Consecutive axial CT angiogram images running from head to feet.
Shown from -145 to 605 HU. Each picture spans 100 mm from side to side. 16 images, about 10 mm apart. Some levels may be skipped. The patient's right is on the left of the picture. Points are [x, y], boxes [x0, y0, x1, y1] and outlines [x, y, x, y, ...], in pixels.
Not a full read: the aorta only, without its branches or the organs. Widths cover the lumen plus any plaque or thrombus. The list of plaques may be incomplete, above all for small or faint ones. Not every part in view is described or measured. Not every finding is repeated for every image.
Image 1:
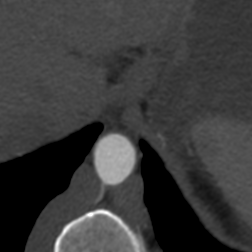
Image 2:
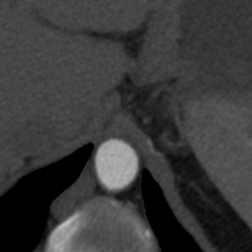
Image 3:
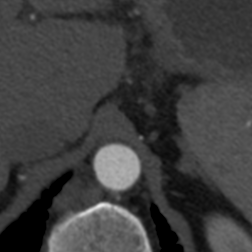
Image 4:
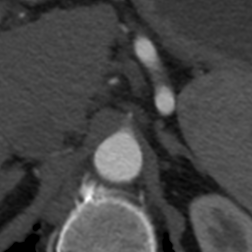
Image 1. Aorta [96, 134, 133, 182]: unremarkable, short axis about 15 mm (oblique cut).
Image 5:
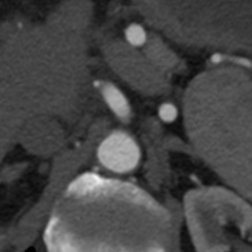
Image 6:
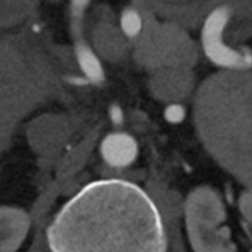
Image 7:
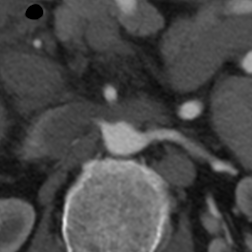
Image 6. Aorta [102, 134, 135, 164]: normal, measuring 13 by 12 mm.
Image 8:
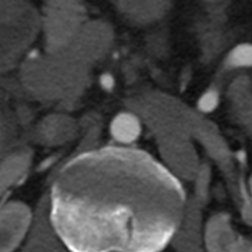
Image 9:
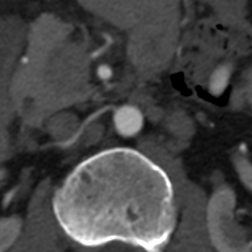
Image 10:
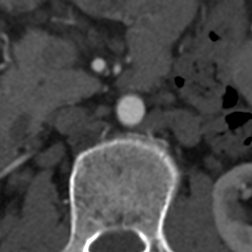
Image 8. Abdominal aorta [112, 116, 139, 140]: normal, measuring 11 by 10 mm.
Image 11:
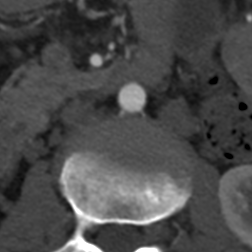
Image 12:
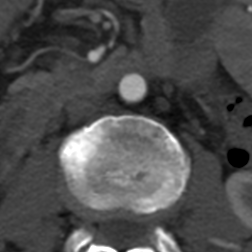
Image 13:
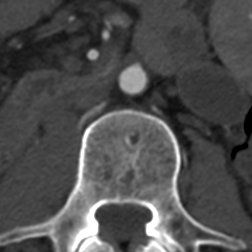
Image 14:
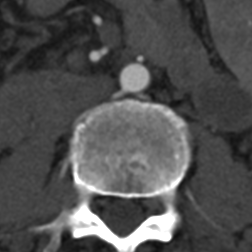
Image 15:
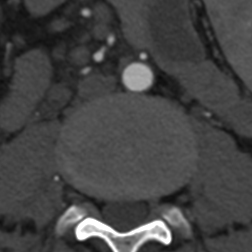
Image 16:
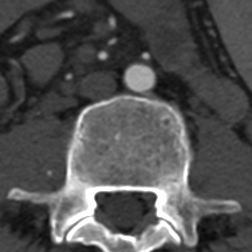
Image 16. Abdominal aorta [126, 65, 152, 90]: normal, about 11 mm across.
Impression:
Normal aorta on these images.